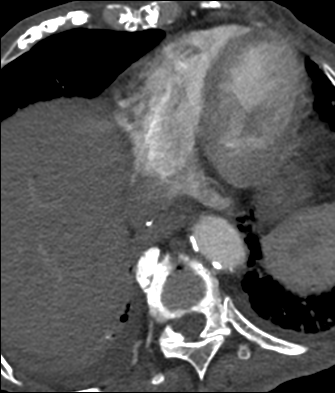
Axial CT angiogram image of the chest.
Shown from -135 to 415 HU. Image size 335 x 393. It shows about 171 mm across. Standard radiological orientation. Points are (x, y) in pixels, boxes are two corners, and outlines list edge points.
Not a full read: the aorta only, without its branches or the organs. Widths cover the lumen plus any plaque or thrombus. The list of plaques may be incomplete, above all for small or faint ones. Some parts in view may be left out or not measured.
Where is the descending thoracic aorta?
(191, 217)-(243, 270).
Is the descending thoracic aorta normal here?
Single lumen, without aneurysm or stenosis.
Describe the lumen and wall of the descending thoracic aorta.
Contrast-filled lumen: about 210 HU. Calcified plaque: (192, 239), on the right side; (216, 265), along the posterior wall.
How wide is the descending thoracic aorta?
Short axis about 22 mm (oblique cut).